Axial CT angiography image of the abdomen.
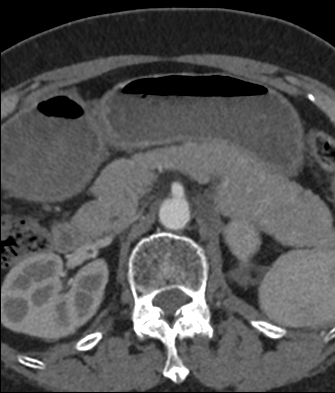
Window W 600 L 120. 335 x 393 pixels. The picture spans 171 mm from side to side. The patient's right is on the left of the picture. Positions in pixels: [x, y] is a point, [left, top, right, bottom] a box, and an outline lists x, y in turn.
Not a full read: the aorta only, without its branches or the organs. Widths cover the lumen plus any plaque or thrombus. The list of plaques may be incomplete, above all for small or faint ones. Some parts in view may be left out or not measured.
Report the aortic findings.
[{"segment": "abdominal aorta", "location": "[160, 195, 189, 228]", "finding": "single lumen, without aneurysm or stenosis", "size": "measuring 17 by 15 mm"}]